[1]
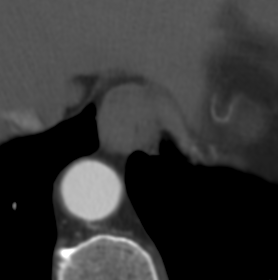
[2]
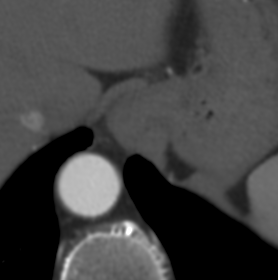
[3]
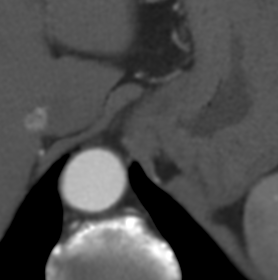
CT angiography of the aorta, axial stack going downward.
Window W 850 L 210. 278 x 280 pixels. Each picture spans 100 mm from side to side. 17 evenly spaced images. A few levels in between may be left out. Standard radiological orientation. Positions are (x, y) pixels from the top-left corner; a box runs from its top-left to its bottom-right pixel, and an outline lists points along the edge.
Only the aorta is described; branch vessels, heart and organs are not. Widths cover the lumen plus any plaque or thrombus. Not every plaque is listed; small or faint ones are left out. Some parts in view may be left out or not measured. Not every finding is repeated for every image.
Image 3. Aorta (63, 148)-(125, 210): unremarkable, diameter about 23 mm.
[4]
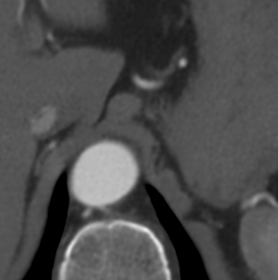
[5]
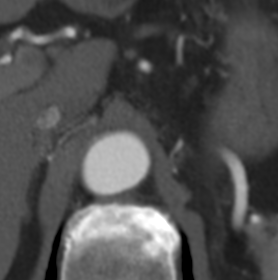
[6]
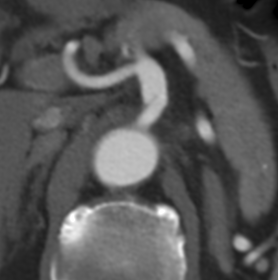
Image 4. Aorta (70, 141)-(136, 207): normal, 26 x 22 mm.
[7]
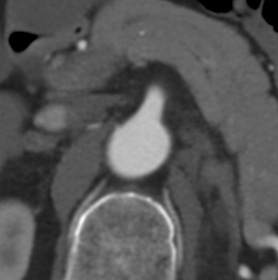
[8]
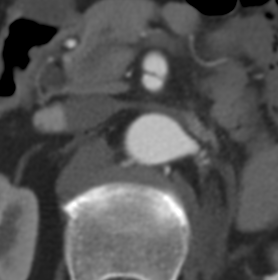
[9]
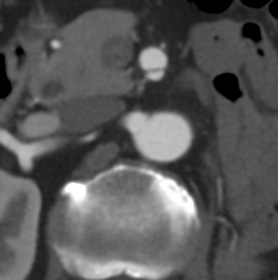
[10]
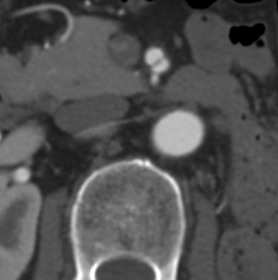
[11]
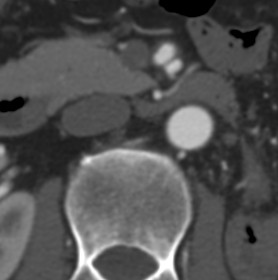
Image 8. Abdominal aorta (126, 113)-(196, 164): normal, about 18 mm wide, cut at a slant.
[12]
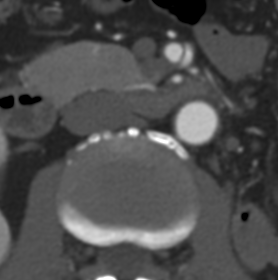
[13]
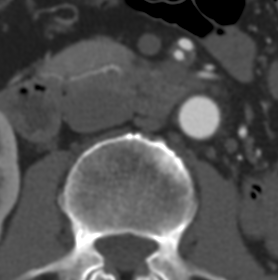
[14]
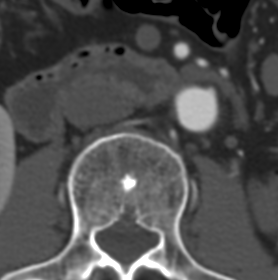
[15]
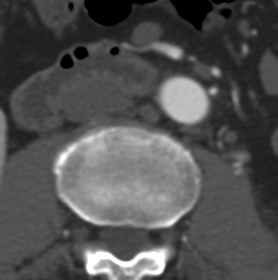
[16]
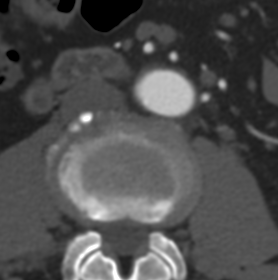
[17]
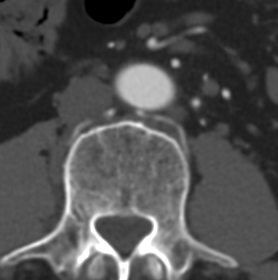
Image 14. Abdominal aorta (176, 87)-(216, 131): unremarkable, measuring 17 by 15 mm.
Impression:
Normal aorta on these images.